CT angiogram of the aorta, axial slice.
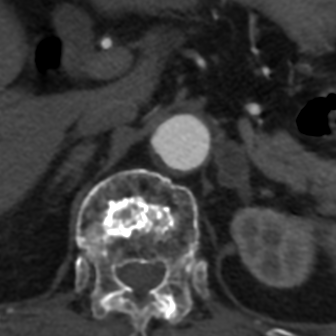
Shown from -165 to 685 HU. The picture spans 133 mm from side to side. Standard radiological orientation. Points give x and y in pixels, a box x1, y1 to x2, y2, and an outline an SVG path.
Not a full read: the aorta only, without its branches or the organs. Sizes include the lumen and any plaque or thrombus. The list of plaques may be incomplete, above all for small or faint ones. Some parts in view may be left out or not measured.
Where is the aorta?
x1=150 y1=113 x2=209 y2=175.
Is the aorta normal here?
Single lumen, without aneurysm or stenosis.
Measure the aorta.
26 x 23 mm.
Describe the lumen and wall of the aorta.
Contrast-filled lumen: near 390 HU. Non-calcified plaque or thrombus: (x=157, y=160), along the right posterior wall.